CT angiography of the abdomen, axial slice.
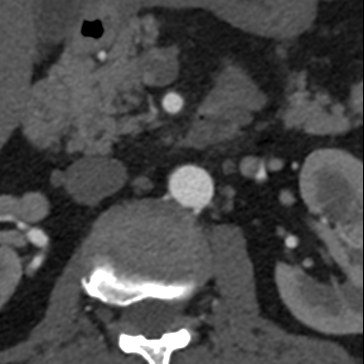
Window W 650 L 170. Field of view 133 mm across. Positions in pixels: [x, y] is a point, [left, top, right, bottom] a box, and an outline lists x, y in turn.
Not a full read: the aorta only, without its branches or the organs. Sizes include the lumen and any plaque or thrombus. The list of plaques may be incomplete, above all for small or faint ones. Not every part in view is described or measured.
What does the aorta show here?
Abdominal aorta: outline [181, 167, 197, 167, 209, 177, 211, 197, 201, 207, 183, 205, 171, 193, 171, 177]
- finding: not aneurysmal, dissected or narrowed
- size: measuring 16 by 14 mm